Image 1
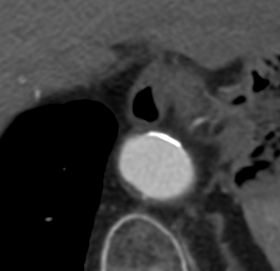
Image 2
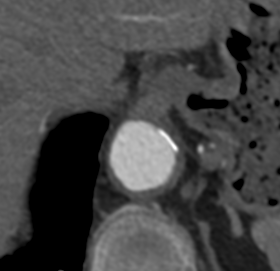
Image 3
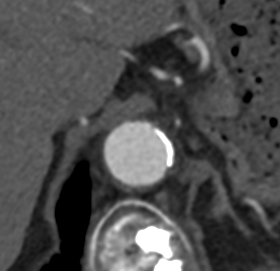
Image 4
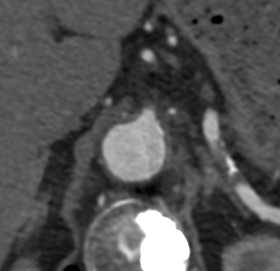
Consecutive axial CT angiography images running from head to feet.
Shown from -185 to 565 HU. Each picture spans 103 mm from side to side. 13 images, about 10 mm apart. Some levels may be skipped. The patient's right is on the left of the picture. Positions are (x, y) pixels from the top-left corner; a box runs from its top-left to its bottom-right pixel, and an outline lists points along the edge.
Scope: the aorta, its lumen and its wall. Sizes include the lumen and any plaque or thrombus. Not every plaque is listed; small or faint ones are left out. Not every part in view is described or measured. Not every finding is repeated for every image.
Image 2. Aorta (109, 119)-(184, 196): mildly dilated, measuring 29 by 28 mm. Patent lumen: (142, 161). Non-calcified wall material: (156, 125), on the anterior side; (177, 171), on the left side. Calcified plaque: (174, 147), along the left anterior wall.
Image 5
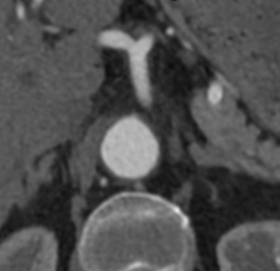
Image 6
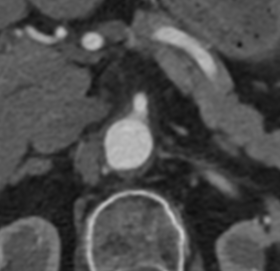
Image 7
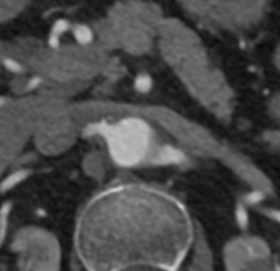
Image 5. Abdominal aorta (102, 119)-(155, 176): not aneurysmal, dissected or narrowed, diameter about 20 mm.
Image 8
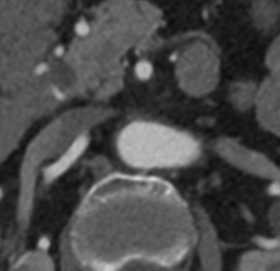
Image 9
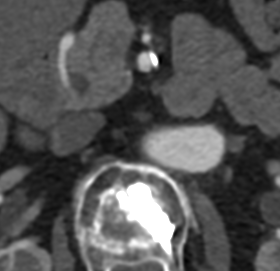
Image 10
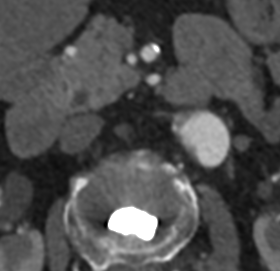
Image 9. Abdominal aorta (147, 128)-(223, 169): not aneurysmal, dissected or narrowed, seen along its length, about 15 mm in width.
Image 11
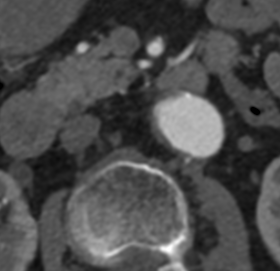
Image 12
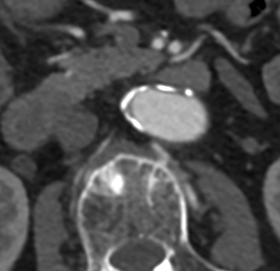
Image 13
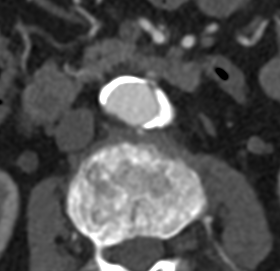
Image 11. Abdominal aorta (151, 90)-(221, 155): single lumen, without aneurysm or stenosis, about 21 mm wide, cut at a slant. Non-calcified wall material: (166, 96), on the right anterior side.
Summary:
Mild dilatation of the aorta, seen on image 2. No dissection or stenosis on these images. Atherosclerosis, with calcified plaque and non-calcified plaque or thrombus.